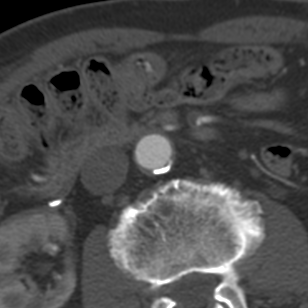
CT angiogram of the abdomen, axial slice.
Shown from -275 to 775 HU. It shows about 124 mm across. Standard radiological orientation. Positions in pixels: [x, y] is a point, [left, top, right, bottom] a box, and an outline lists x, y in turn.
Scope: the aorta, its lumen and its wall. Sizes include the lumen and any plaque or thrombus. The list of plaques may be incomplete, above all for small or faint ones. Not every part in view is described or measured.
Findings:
Abdominal aorta outline [152, 132, 167, 135, 178, 151, 174, 166, 159, 176, 144, 172, 134, 157, 139, 140]: single lumen, without aneurysm or stenosis, measuring 18 by 18 mm. Contrast-filled lumen: outline [152, 134, 161, 135, 168, 141, 171, 156, 161, 166, 149, 169, 137, 162, 136, 145, 142, 137], about 390 HU. Non-calcified plaque or thrombus: [175, 153], on the left side, near 50 HU. Wall calcification: [163, 170], on the left posterior side.
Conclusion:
No aneurysm, dissection or stenosis here. Atherosclerosis, with calcified and non-calcified wall material.